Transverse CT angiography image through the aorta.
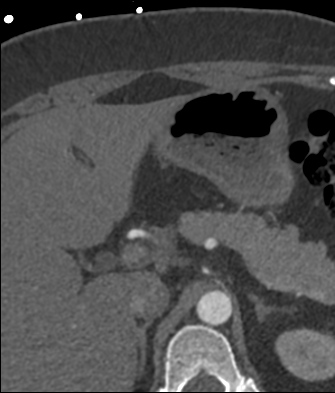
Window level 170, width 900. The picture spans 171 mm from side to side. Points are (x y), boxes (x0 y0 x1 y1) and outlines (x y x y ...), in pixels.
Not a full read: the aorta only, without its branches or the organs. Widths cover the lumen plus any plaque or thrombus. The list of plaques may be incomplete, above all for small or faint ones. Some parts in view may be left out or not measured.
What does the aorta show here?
Aorta (198 291 231 324): unremarkable, measuring 18 by 17 mm. Contrast-filled lumen: about 370 HU.